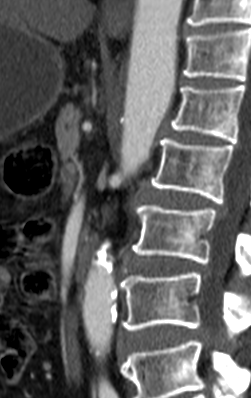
Sagittal CT angiogram reformat of the abdominal aorta.
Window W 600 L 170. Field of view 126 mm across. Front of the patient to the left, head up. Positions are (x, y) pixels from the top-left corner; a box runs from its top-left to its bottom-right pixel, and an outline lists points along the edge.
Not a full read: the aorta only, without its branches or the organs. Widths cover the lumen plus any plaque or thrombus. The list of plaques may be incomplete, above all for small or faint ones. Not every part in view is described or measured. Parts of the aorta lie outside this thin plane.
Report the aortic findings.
Aorta from the descending thoracic part to the abdominal part outline (137, 0) (181, 0) (181, 16) (175, 29) (178, 38) (176, 95) (143, 166) (137, 172) (122, 174) (120, 184) (106, 184) (119, 174) (120, 169) (115, 160) (120, 128) (115, 120) (125, 94) (127, 38) (132, 36): single lumen, without aneurysm or stenosis, up to about 26 mm wide on this picture. Non-calcified wall material: (119, 164); (121, 111); (158, 132).
Abdominal aorta outline (103, 246) (111, 246) (109, 249) (117, 256) (115, 263) (116, 317) (108, 354) (93, 355) (90, 338) (86, 336) (82, 321) (81, 296) (85, 278) (93, 267) (90, 262): no aneurysm, dissection or stenosis, greatest width here about 18 mm. Lumen: (98, 304), near 300 HU. Calcified plaque: (102, 256); (114, 294); (114, 314).